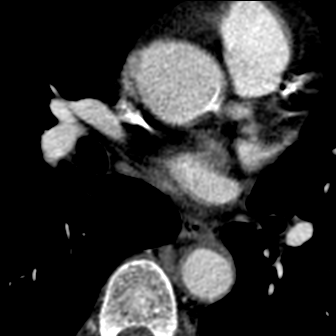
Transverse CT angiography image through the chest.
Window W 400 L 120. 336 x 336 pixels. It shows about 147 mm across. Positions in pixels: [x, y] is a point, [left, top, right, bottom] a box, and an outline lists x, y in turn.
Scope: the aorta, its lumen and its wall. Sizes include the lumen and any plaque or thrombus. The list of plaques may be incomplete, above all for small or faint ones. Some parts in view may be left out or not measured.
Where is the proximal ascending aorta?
[124, 40, 224, 123].
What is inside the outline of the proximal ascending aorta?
Lumen: near 200 HU. Calcified plaque: [213, 99], along the left posterior wall.
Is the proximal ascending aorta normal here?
Slightly wide (borderline), with no dissection or stenosis.
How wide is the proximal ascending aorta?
Short axis about 35 mm (oblique cut).
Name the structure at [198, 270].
Lumen of the descending thoracic aorta.
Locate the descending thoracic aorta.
[176, 242, 234, 302].
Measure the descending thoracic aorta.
Diameter about 26 mm.
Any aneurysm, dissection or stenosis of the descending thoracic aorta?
Single lumen, without aneurysm or stenosis.
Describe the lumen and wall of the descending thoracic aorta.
Lumen: [198, 270], near 220 HU. Non-calcified wall material: [182, 287], on the right posterior side; outline [194, 242, 214, 243, 231, 254, 226, 256, 208, 247, 197, 247, 183, 255, 185, 248], along the anterior wall.